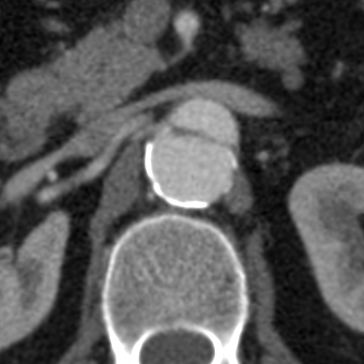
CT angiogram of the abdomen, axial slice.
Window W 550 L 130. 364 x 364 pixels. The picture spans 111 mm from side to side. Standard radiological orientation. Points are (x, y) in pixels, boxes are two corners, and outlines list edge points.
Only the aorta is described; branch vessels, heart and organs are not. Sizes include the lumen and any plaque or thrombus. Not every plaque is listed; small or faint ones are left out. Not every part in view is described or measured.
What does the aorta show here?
Abdominal aorta (152, 99)-(234, 208): dissection, with two lumens, 35 x 25 mm. True lumen: (207, 117), on the anterior side. False lumen: outline (166, 126) (175, 137) (197, 137) (226, 159) (230, 170) (221, 177) (223, 186) (215, 199) (181, 199) (175, 193) (161, 190) (152, 170) (152, 144), on the right posterior side, near 230 HU. Wall calcification: (196, 204), along the posterior wall.